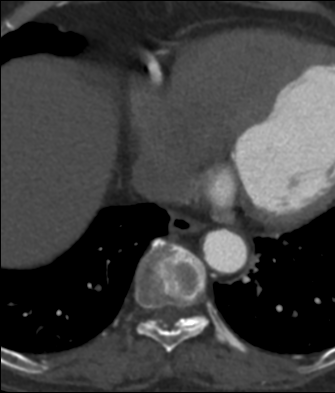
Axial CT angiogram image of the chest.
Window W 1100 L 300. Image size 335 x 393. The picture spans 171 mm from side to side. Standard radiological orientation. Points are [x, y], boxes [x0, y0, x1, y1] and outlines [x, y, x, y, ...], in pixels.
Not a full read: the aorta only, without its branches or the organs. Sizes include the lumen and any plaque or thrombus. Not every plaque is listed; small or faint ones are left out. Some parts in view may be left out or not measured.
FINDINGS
Descending thoracic aorta [203, 229, 247, 273]: not aneurysmal, dissected or narrowed, measuring 24 by 22 mm. Lumen: about 540 HU.
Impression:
No aneurysm, dissection or stenosis here.